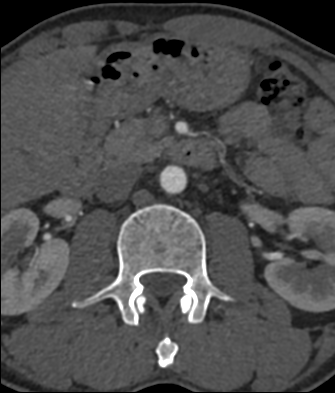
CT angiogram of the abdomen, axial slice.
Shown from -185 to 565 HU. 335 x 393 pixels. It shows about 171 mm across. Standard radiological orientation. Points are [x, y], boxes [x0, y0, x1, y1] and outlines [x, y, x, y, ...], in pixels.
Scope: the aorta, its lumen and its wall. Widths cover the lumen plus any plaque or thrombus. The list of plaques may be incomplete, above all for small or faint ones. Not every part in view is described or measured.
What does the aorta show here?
Abdominal aorta [161, 166, 185, 192]: unremarkable, about 14 mm across.